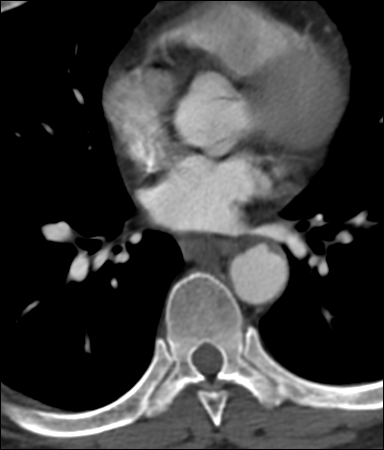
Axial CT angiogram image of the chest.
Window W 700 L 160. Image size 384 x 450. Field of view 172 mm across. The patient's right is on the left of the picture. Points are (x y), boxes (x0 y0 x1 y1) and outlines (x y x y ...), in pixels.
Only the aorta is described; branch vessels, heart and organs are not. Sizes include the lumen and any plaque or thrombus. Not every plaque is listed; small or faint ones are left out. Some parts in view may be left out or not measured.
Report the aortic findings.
Proximal ascending aorta outline (203 75 220 77 224 89 236 95 245 104 248 125 230 137 228 148 224 152 209 152 199 144 189 143 168 111 170 96 187 80 195 80): not aneurysmal, dissected or narrowed, diameter about 33 mm.
Descending aorta outline (251 243 271 245 284 260 284 282 273 296 263 302 243 299 234 290 231 281 234 260): no aneurysm, dissection or stenosis, measuring 27 by 24 mm. Non-calcified wall material: (270 248), on the left anterior side.